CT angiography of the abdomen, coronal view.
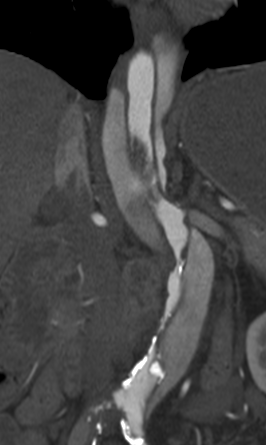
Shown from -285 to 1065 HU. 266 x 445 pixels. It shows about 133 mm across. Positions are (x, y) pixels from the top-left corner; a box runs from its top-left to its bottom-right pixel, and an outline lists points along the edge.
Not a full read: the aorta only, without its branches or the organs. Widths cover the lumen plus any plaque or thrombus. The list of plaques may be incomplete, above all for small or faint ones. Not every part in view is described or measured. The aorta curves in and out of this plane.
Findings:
Aorta from the diaphragm to the abdominal part (85, 37)-(213, 418): dissection, greatest width here about 30 mm. True lumen: (142, 73); (168, 215); (170, 333). False lumen: (126, 183); (165, 65); (199, 274). Wall calcification: (140, 365); (151, 349); (154, 339); (156, 370); (180, 268).
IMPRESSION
Dissection of the aorta. Aortic wall calcification.